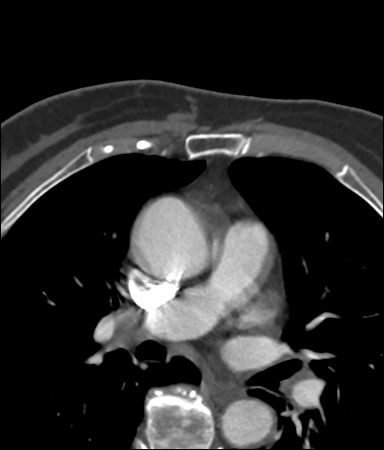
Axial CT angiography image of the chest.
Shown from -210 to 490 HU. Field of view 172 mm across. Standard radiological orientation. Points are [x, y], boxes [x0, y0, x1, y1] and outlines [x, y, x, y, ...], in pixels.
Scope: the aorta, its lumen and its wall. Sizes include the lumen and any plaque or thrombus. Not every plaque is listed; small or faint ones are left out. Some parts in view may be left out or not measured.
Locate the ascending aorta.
[140, 198, 206, 276].
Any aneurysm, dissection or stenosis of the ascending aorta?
Single lumen, without aneurysm or stenosis.
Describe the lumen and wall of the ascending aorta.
Contrast-filled lumen: near 310 HU.
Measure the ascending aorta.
Short axis about 29 mm (oblique cut).
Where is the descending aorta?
[222, 402, 278, 448].
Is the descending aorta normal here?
No aneurysm, dissection or stenosis.
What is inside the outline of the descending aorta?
Contrast-filled lumen: [244, 423], about 260 HU. Non-calcified plaque or thrombus: outline [266, 405, 269, 405, 278, 417, 275, 435, 263, 446, 242, 448, 243, 444, 258, 441, 269, 432, 272, 418], along the left posterior wall.
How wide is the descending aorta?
Partly outside the picture.